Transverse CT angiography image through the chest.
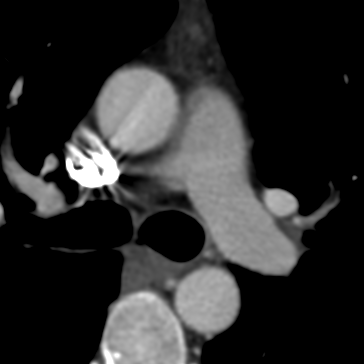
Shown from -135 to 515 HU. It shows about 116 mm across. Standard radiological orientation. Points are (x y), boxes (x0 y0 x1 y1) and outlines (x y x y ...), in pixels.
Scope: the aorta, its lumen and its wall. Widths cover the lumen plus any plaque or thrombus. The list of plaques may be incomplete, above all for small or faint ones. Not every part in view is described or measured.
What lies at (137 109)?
Lumen of the ascending aorta.
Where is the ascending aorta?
Outline (132 69 157 73 177 97 177 113 168 133 144 150 116 148 100 124 100 99 104 89 119 71).
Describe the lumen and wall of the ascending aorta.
Lumen: near 300 HU.
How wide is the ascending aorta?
About 26 mm across.
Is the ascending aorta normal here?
Normal.
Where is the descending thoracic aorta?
Outline (201 268 222 270 237 289 237 307 231 321 212 332 193 328 176 309 176 287).
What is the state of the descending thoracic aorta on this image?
Normal.
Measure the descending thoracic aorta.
Diameter about 20 mm.
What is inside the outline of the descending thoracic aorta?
Lumen: about 290 HU.